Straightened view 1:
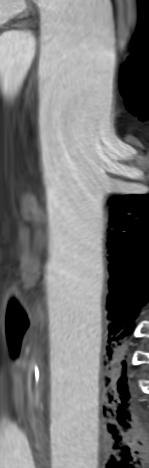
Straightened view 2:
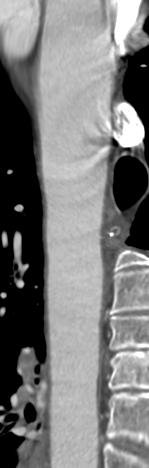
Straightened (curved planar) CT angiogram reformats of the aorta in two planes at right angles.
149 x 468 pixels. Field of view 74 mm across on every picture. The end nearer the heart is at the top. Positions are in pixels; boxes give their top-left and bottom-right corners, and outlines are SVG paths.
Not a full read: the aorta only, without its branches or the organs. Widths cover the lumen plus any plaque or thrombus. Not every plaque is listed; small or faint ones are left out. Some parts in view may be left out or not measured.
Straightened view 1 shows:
[{"segment": "aorta from the ascending part to the descending thoracic part", "location": "outline M33 0H107L110 4L115 59L110 122L119 141L110 157L106 173L109 186L101 199L103 278L99 297L96 467H51V344L45 277L50 258L49 213L39 124L41 14Z", "finding": "slightly wide in the ascending part (borderline), with no dissection or stenosis", "size": "greatest width here about 38 mm"}]
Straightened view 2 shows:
[{"segment": "aorta from the ascending part to the descending thoracic part", "location": "outline M46 0H99L100 13L108 18L106 23L113 46L108 106L111 115L106 124L111 127L105 140L108 150L104 159L106 174L99 228L102 292L97 322L96 467H51L48 200L42 173L38 80Z", "finding": "borderline calibre in the ascending part; not dissected or narrowed", "size": "greatest width here about 36 mm"}]
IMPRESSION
Borderline calibre of the ascending aorta.